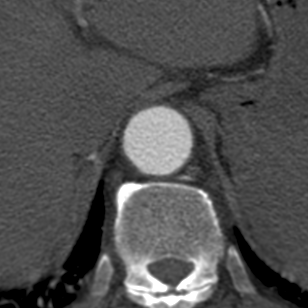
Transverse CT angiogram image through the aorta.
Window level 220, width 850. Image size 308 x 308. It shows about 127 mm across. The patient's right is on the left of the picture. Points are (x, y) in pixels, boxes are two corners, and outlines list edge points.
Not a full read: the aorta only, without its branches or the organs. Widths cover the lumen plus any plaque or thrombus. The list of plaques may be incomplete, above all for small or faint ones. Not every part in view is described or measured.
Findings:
Aorta outline (150, 108) (173, 109) (186, 121) (191, 135) (188, 156) (179, 167) (163, 175) (145, 173) (124, 149) (124, 132) (130, 120) (140, 111): single lumen, without aneurysm or stenosis, measuring 28 by 28 mm.
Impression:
No aneurysm, dissection or stenosis here.